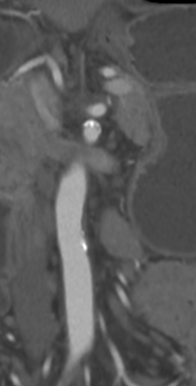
CT angiography of the abdomen, coronal view.
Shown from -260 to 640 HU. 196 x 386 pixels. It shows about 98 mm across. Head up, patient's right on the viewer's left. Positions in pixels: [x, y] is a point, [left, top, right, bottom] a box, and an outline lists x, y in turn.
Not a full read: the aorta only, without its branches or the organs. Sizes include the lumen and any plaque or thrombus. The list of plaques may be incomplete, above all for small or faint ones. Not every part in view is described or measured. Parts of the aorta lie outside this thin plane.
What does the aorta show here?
Abdominal aorta: outline [74, 165, 81, 165, 85, 175, 85, 195, 81, 212, 84, 214, 85, 230, 89, 236, 88, 249, 85, 252, 92, 284, 93, 328, 88, 348, 76, 360, 69, 360, 71, 347, 55, 209, 62, 178]
- finding: not aneurysmal, dissected or narrowed
- size: greatest width here about 15 mm
- calcified plaque: [85, 247]